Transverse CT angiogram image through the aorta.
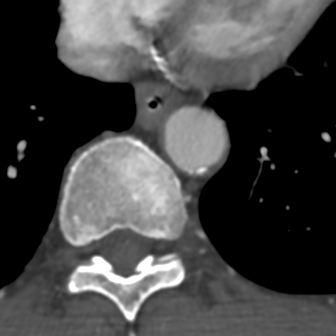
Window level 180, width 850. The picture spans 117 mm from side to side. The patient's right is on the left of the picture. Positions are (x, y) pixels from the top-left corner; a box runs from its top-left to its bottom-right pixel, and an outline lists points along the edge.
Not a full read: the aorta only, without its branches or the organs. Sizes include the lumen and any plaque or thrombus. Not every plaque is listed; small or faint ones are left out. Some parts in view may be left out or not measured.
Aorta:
Aorta (165, 107)-(226, 175): no aneurysm, dissection or stenosis, measuring 25 by 21 mm. Wall calcification: (201, 170), on the posterior side.
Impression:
No aneurysm, dissection or stenosis here. Calcified plaque.